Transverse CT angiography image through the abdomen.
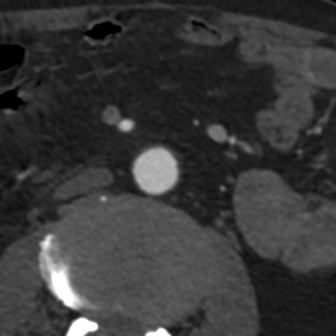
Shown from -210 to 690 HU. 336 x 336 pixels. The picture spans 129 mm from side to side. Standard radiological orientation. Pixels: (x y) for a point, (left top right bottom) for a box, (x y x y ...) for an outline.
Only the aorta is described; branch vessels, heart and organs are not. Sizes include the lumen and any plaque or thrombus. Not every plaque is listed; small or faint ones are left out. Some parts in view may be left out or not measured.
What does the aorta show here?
Abdominal aorta: (134 148 176 192)
- finding: no aneurysm, dissection or stenosis
- size: diameter about 17 mm
- patent lumen: near 400 HU